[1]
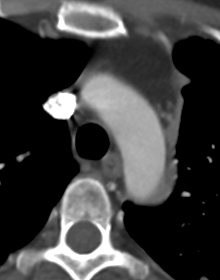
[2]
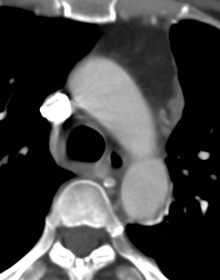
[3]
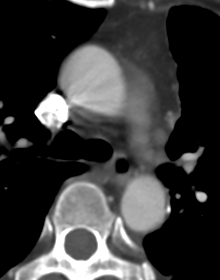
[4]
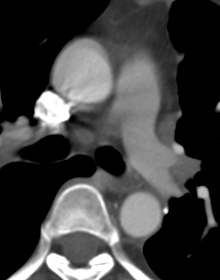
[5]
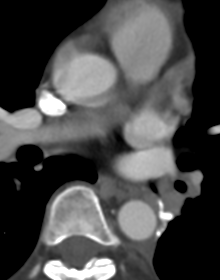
Axial CT angiography series of the aorta from top to bottom.
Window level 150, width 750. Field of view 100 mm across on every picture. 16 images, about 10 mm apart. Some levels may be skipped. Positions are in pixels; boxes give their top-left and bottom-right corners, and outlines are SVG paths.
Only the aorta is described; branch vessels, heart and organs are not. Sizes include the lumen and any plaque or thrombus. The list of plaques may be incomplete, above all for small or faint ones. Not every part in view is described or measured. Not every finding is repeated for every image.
Image 5. Proximal ascending aorta x1=55 y1=55 x2=112 y2=100: normal, short axis about 19 mm (oblique cut). Descending thoracic aorta x1=121 y1=203 x2=154 y2=237: unremarkable, about 16 mm across.
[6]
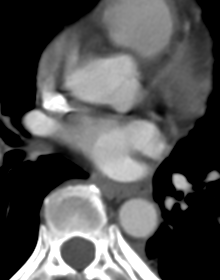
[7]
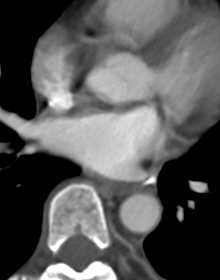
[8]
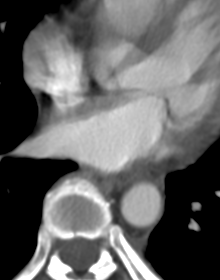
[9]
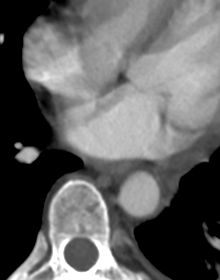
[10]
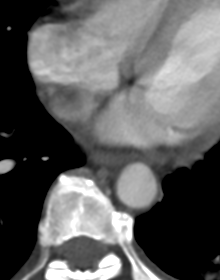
Image 10. Descending thoracic aorta x1=119 y1=164 x2=152 y2=204: normal, measuring 19 by 16 mm.
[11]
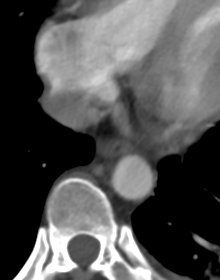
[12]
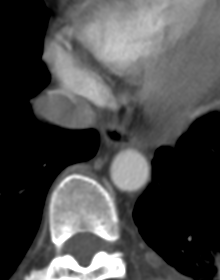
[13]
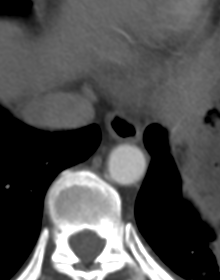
Image 13. Descending thoracic aorta x1=111 y1=147 x2=143 y2=182: unremarkable, about 16 mm across.
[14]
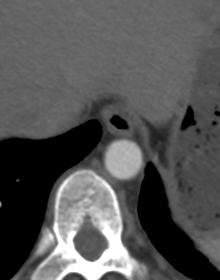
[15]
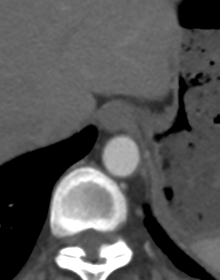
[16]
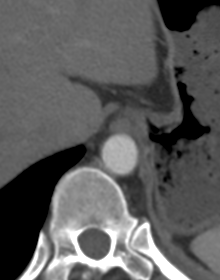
Image 16. Aorta x1=103 y1=138 x2=135 y2=172: unremarkable, measuring 16 by 15 mm.
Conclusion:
Normal aorta on these images.